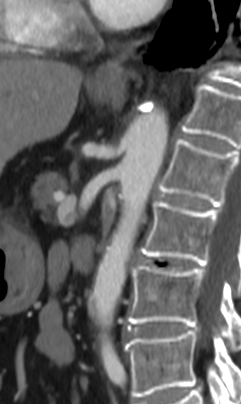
CT angiogram of the abdomen, sagittal view.
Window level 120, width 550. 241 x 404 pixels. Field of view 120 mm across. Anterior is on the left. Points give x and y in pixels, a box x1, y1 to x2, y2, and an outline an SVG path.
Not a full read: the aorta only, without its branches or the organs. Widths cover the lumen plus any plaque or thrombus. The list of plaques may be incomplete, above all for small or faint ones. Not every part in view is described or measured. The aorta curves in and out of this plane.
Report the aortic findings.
Abdominal aorta outline M142 102L163 105L160 107L166 125L165 149L134 230L127 266L129 275L123 277L111 322L102 325L93 313L91 292L95 288L96 269L124 215L120 198L122 187L116 178L124 155L120 146L128 127L141 113L139 105Z: no aneurysm, dissection or stenosis, greatest width here about 21 mm. Wall calcification: (x=147, y=107).